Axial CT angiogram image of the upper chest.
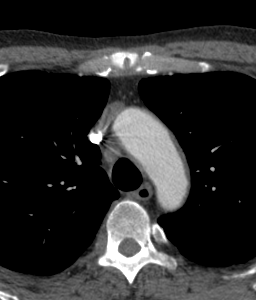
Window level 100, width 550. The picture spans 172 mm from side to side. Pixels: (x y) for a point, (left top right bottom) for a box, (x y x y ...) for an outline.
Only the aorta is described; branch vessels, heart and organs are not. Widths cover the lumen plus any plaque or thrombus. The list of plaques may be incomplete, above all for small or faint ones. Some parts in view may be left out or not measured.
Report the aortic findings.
Aortic arch: outline (126 109 138 109 158 122 166 131 180 159 186 185 180 201 174 207 168 207 162 204 154 181 142 163 125 147 114 130 114 123 117 116)
- finding: single lumen, without aneurysm or stenosis
- size: cut lengthwise, about 27 mm wide